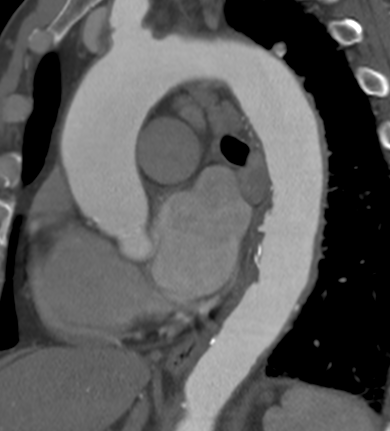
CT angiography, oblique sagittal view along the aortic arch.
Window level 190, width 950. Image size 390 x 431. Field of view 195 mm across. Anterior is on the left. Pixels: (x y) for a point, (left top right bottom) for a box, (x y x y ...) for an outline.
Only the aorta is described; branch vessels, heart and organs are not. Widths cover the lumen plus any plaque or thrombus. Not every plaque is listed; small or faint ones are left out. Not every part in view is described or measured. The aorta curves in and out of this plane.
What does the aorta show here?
Aorta from the ascending part to the diaphragm (61 29 327 430): borderline calibre in the ascending part; not dissected or narrowed, greatest width here about 35 mm. Non-calcified wall material: (291 314); (315 253); (323 173). Wall calcification: (213 341).